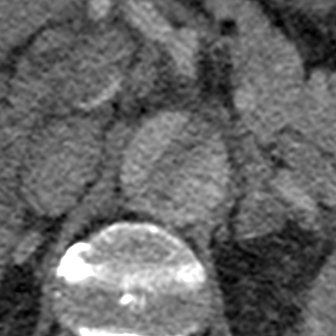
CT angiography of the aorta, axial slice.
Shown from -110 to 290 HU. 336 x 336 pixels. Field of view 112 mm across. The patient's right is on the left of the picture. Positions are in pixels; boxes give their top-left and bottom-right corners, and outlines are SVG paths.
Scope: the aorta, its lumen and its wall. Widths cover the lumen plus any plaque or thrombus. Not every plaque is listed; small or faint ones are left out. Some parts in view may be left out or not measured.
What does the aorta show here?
Aorta outline M160 114H179L205 132L214 134L222 144L228 180L224 196L205 219L185 223L165 221L155 213L137 209L126 192L122 180L124 152L136 134Z: aneurysm with dissection, measuring 37 by 35 mm. True lumen: outline M161 114H166L168 119L171 114H179L185 121L175 126L169 143L157 159L140 152L142 162L138 164L141 170L147 171L145 178L138 185L125 183L122 175L126 172L122 166L126 150L136 147L132 144L136 134Z, on the right anterior side. False lumen: (x=146, y=205), on the right posterior side; outline M208 154L226 155L227 181L214 182L224 196L215 197L213 207L204 206L209 212L205 219L165 221L157 213L159 208L190 211L186 200L175 201L171 192L186 179L182 169L195 168Z, on the left posterior side.